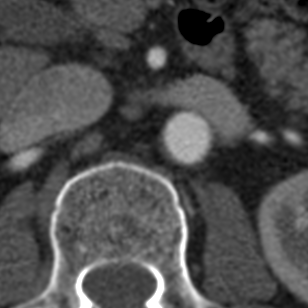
Axial CT angiogram image of the abdomen.
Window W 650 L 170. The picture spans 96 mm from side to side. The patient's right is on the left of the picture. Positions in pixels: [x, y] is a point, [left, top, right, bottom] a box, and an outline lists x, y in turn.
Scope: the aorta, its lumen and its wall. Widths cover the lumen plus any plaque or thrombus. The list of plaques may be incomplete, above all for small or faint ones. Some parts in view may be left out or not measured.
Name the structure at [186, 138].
Lumen of the abdominal aorta.
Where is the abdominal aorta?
[157, 113, 208, 164].
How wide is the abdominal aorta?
About 16 mm across.
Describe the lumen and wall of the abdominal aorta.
Lumen: about 280 HU.
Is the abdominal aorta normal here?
Single lumen, without aneurysm or stenosis.